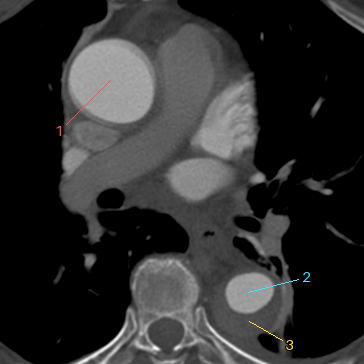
Transverse CT angiogram image through the chest.
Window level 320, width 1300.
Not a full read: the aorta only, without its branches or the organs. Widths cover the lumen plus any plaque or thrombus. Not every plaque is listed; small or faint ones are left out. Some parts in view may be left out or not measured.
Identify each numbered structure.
1. Patent lumen of the ascending aorta.
2. Patent lumen of the descending aorta.
3. Wall thickening in the descending aorta.
Non-enhancing wall thickening of the descending aorta.